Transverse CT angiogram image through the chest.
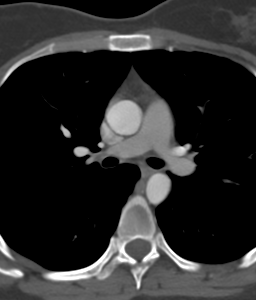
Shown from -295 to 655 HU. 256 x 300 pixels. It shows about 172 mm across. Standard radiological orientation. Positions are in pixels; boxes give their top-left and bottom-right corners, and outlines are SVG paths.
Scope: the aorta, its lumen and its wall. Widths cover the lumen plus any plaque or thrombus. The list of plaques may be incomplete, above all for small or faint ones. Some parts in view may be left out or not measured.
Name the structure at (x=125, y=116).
Contrast-filled lumen of the ascending aorta.
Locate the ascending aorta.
Outline M120 101H130L134 103L140 111V121L133 132L119 133L114 130L108 122V112Z.
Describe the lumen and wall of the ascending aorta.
Contrast-filled lumen: about 380 HU.
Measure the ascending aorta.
23 x 22 mm.
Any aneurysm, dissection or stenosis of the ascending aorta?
Unremarkable.
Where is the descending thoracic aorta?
Outline M156 173L165 175L169 180V186L165 196L159 202L153 203L147 196L146 188L147 182Z.
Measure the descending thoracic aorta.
About 15 mm wide, cut at a slant.
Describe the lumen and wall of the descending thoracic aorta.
Contrast-filled lumen: about 370 HU.
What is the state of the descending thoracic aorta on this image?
Normal.